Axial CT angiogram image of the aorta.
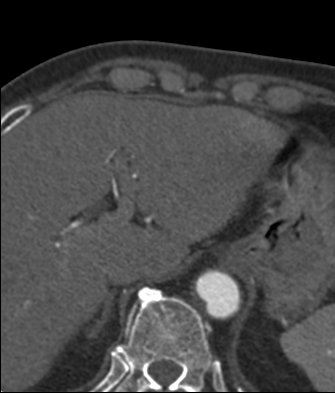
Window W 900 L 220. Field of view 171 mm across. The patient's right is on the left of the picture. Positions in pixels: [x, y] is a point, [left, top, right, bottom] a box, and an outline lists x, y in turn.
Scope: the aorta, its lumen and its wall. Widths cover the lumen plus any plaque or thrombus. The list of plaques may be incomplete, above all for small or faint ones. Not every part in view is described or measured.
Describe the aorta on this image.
Aorta: outline [209, 269, 227, 271, 236, 280, 239, 287, 239, 303, 231, 315, 224, 317, 206, 315, 193, 302, 191, 287, 194, 280, 203, 271]
- finding: not aneurysmal, dissected or narrowed
- size: 26 x 24 mm
- contrast-filled lumen: [219, 292], about 470 HU
- non-calcified wall material: [199, 303], along the right posterior wall